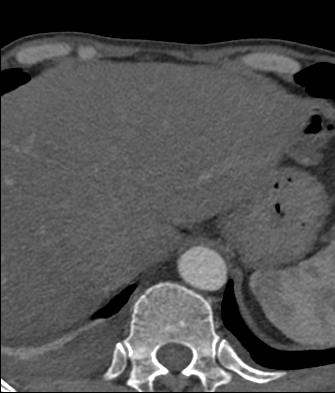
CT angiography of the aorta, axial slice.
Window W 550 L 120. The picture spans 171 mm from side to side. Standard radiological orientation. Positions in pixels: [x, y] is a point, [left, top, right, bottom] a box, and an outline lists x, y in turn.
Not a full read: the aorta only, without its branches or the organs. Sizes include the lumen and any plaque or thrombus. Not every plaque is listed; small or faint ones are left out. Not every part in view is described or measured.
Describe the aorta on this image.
Aorta: [179, 248, 224, 289]
- finding: no aneurysm, dissection or stenosis
- size: 25 x 20 mm